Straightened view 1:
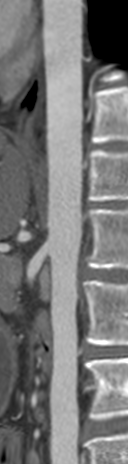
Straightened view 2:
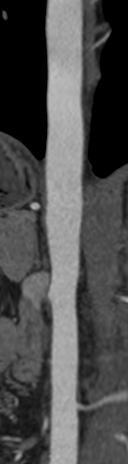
CT angiogram: the aorta straightened along its center line, two perpendicular views.
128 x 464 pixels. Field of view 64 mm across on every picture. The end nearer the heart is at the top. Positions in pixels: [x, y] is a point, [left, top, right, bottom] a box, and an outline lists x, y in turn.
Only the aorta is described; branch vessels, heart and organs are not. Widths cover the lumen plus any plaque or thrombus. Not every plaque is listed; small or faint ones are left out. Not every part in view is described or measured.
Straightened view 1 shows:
Aorta from the descending thoracic part to the abdominal part [43, 0, 81, 463]: not aneurysmal, dissected or narrowed, up to about 18 mm wide on this picture.
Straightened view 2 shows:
Aorta from the descending thoracic part to the abdominal part [46, 0, 81, 463]: not aneurysmal, dissected or narrowed, up to about 17 mm wide on this picture.
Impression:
No aneurysm, dissection or stenosis here.